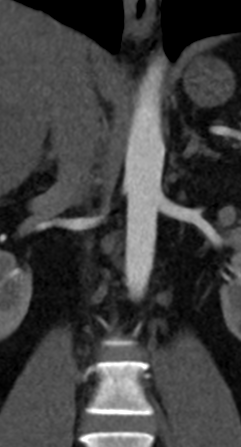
Coronal CT angiography reformat of the abdominal aorta.
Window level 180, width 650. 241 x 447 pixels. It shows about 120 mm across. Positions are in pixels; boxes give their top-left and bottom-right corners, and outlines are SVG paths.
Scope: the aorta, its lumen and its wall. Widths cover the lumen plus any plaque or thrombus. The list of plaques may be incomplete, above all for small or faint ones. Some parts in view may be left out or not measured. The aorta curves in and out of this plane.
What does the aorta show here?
Aorta from the diaphragm to the abdominal part outline M152 69H159L160 77L157 78L158 127L164 147L160 194L167 202L166 207L156 210L151 266L141 292H134L127 274L128 193L124 183L135 111Z: unremarkable, up to about 18 mm wide on this picture.